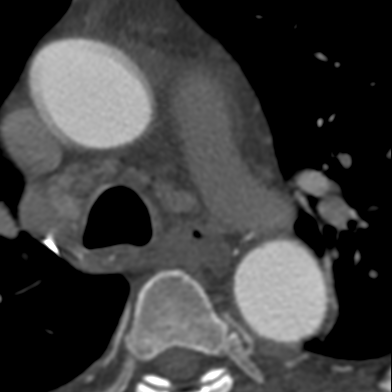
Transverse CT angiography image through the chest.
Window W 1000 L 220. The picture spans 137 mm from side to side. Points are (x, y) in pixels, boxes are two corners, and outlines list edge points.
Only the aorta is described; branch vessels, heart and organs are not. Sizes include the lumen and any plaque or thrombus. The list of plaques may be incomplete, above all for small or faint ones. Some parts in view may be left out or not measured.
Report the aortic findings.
Ascending aorta: outline (62, 41) (90, 41) (106, 47) (141, 84) (149, 104) (149, 118) (136, 135) (110, 146) (90, 146) (69, 136) (53, 120) (42, 96) (34, 88) (32, 67) (46, 47)
- finding: not aneurysmal, dissected or narrowed
- size: about 31 mm wide, cut at a slant
Descending thoracic aorta: outline (277, 241) (286, 241) (302, 249) (316, 265) (324, 284) (324, 311) (318, 325) (295, 340) (262, 335) (246, 319) (236, 298) (236, 273) (244, 259) (256, 249)
- finding: mild dilatation
- size: about 33 mm across